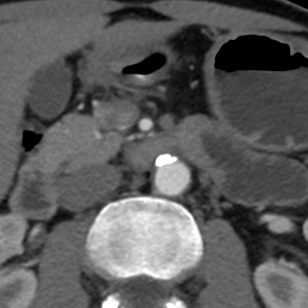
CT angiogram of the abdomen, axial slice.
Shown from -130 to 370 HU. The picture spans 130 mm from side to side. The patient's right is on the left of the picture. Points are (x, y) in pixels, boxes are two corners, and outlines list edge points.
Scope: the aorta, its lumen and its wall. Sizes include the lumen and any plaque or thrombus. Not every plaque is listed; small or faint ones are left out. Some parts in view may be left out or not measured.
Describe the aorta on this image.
Abdominal aorta: (155, 155)-(188, 194)
- finding: no aneurysm, dissection or stenosis
- size: short axis about 14 mm (oblique cut)
- patent lumen: (172, 178), near 240 HU
- calcified plaque: (161, 160), on the right anterior side